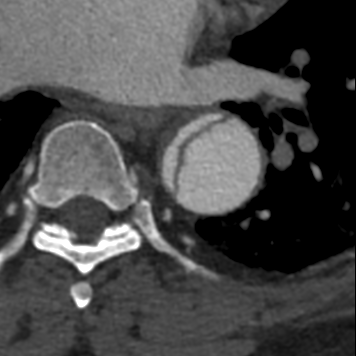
CT angiography of the chest, axial slice.
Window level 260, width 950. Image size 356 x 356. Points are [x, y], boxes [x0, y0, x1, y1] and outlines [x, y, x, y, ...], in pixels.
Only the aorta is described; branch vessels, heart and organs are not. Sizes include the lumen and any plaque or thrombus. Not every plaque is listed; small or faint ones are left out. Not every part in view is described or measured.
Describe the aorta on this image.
Descending aorta: [163, 112, 263, 214]
- finding: dissection, with two lumens
- true lumen: outline [208, 113, 213, 114, 213, 123, 207, 125, 205, 131, 198, 131, 180, 143, 174, 183, 171, 187, 165, 186, 163, 167, 170, 142, 180, 128], along the right anterior wall, about 370 HU
- false lumen: outline [229, 118, 237, 118, 259, 147, 261, 172, 256, 177, 257, 183, 240, 205, 226, 212, 194, 212, 178, 203, 172, 193, 179, 167, 184, 163, 184, 149, 189, 141, 214, 123, 224, 123], about 380 HU